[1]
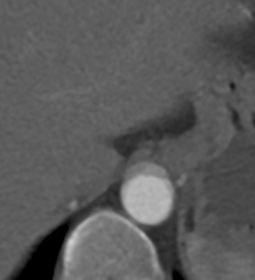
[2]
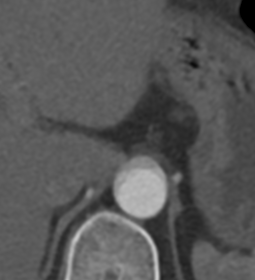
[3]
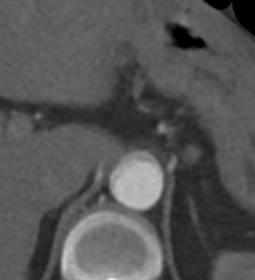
Axial CT angiography series of the aorta from top to bottom.
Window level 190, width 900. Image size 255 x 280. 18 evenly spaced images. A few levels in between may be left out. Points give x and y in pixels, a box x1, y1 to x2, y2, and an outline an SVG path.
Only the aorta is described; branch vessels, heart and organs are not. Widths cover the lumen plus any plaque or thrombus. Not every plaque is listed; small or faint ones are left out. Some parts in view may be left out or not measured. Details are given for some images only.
Image 2. Aorta outline M137 169H147L163 181L161 204L151 214L143 216L128 212L118 200L120 186L126 182V176Z: not aneurysmal, dissected or narrowed.
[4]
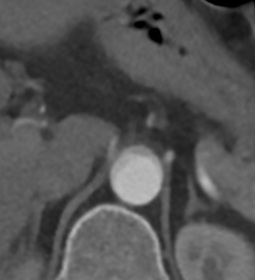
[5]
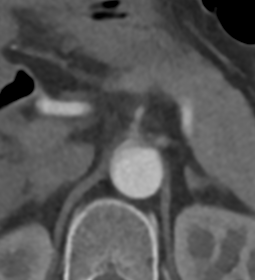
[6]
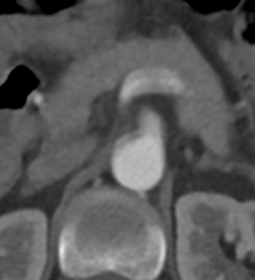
Image 4. Aorta outline M135 155L151 159L159 173L157 190L143 202L124 200L114 188L116 172Z: no aneurysm, dissection or stenosis.
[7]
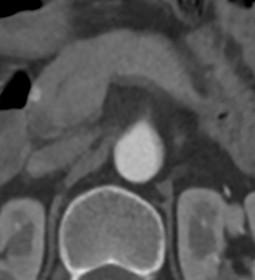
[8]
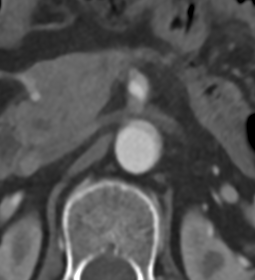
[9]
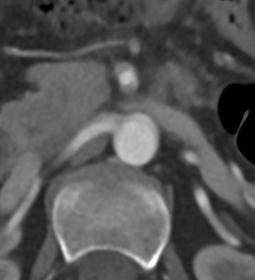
Image 8. Abdominal aorta outline M129 127L141 129L153 141L155 152L151 164L143 170L126 168L116 152L120 134Z: single lumen, without aneurysm or stenosis.
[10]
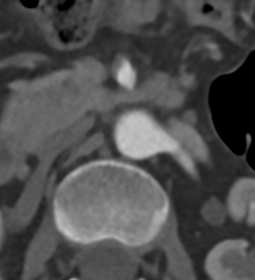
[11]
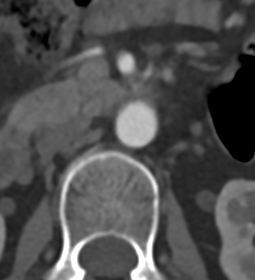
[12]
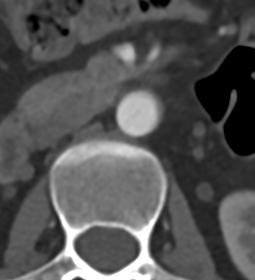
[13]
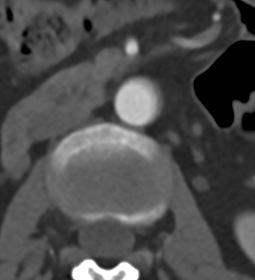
Image 13. Abdominal aorta outline M128 83H139L153 99L151 114L141 124L125 120L116 109V97Z: no aneurysm, dissection or stenosis.
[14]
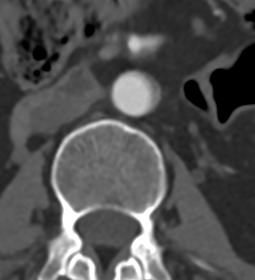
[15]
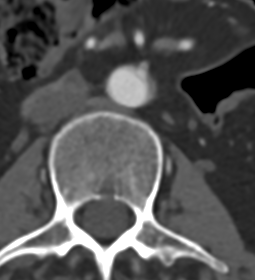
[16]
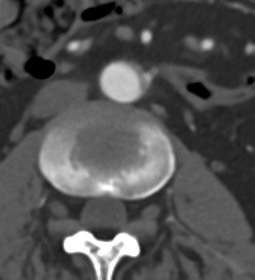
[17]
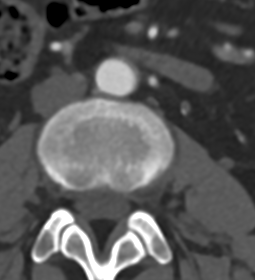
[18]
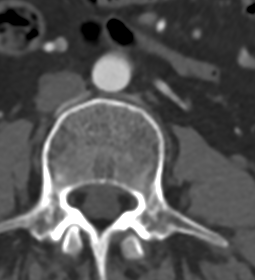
Image 14. Abdominal aorta outline M126 75L139 77L149 91L147 108L139 114L125 112L114 99V85L120 77Z: not aneurysmal, dissected or narrowed.
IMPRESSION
No aneurysm, dissection or stenosis on these images.